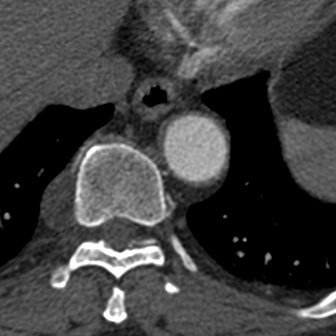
CT angiogram of the aorta, axial slice.
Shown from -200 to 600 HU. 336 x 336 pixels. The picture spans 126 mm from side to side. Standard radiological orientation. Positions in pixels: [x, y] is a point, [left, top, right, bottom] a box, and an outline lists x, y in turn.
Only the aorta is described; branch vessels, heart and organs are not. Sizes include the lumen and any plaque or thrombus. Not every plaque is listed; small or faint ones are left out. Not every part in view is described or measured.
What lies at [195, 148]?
Lumen of the aorta.
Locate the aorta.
[158, 110, 228, 189].
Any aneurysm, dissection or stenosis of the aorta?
No aneurysm, dissection or stenosis.
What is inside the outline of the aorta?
Lumen: [195, 148], about 320 HU. Non-calcified plaque or thrombus: outline [183, 110, 197, 110, 208, 117, 176, 119, 173, 126, 167, 128, 165, 151, 161, 156, 158, 150, 159, 130, 170, 115], on the right anterior side; outline [225, 158, 228, 163, 221, 178, 202, 189, 188, 189, 175, 183, 163, 164, 166, 159, 169, 167, 181, 177, 203, 181, 216, 175], along the posterior wall.
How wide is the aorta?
About 29 mm across.